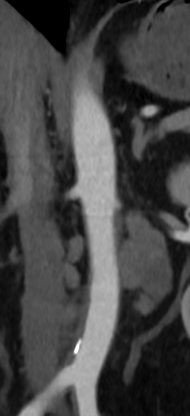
Coronal CT angiogram reformat of the abdominal aorta.
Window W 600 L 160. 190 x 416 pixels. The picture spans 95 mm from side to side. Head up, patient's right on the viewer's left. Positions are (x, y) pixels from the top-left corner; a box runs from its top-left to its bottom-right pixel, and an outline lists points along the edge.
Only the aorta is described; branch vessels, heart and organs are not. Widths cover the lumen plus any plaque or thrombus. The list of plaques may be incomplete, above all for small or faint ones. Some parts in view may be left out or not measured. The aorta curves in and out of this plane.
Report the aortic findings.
Abdominal aorta outline (80, 83) (87, 83) (107, 118) (113, 152) (116, 207) (112, 226) (118, 306) (111, 339) (99, 369) (62, 369) (73, 362) (70, 356) (84, 316) (82, 306) (88, 299) (88, 288) (93, 279) (88, 221) (78, 189) (72, 135) (74, 93): single lumen, without aneurysm or stenosis, up to about 19 mm wide on this picture. Non-calcified wall material: (85, 307), about 50 HU. Calcified plaque: (76, 349).